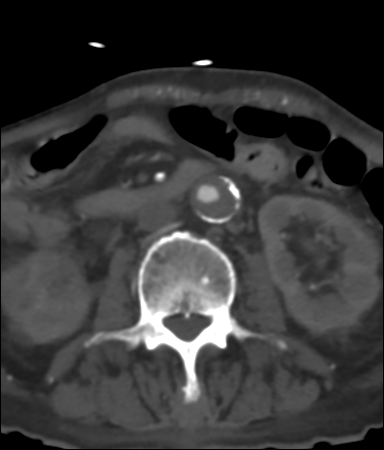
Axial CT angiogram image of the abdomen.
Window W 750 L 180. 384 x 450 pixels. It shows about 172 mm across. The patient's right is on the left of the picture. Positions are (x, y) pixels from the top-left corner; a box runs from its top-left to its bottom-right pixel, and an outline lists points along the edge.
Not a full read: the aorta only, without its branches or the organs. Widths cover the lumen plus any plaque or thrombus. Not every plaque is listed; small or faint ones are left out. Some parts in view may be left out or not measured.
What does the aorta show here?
Abdominal aorta: outline (208, 176) (227, 176) (239, 189) (239, 206) (227, 221) (208, 222) (200, 217) (192, 204) (192, 186) (199, 179)
- finding: narrowed lumen (stenosis)
- size: diameter about 22 mm
- patent lumen: (207, 193), on the right anterior side, 15% of the cross-section, near 300 HU
- non-calcified plaque or thrombus: outline (208, 176) (217, 176) (220, 179) (219, 184) (225, 186) (235, 199) (232, 213) (211, 216) (194, 208) (191, 200) (192, 186) (199, 179)
- calcified plaque: (235, 191), along the left anterior wall